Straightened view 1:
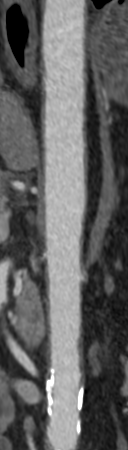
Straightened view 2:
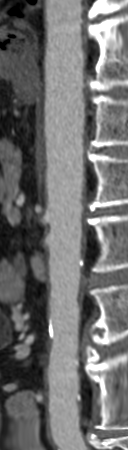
CT angiography: the aorta straightened along its center line, two perpendicular views.
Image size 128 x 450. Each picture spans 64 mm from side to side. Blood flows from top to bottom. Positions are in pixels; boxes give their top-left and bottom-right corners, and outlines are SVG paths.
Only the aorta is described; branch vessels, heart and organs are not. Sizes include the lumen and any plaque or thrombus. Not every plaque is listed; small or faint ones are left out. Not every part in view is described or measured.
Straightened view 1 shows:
Aorta from the descending thoracic part to the abdominal part outline M47 0H83V206L77 240L75 347L77 383L84 391L78 416L81 430L72 449L47 443L51 407L46 386L53 360L46 256L48 97L43 33Z: not aneurysmal, dissected or narrowed, up to about 19 mm wide on this picture. Wall calcification: (x=50, y=400); (x=78, y=428); (x=80, y=400).
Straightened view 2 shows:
Aorta from the descending thoracic part to the abdominal part outline M48 0H79L83 20L79 23L83 117L78 244L82 264L75 298L74 357L81 398L75 401L77 423L84 444L68 449H58L49 410L53 341L46 329L52 312L45 132Z: not aneurysmal, dissected or narrowed, up to about 18 mm wide on this picture. Wall calcification: (x=51, y=332); (x=81, y=263).
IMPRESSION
No aneurysm, dissection or stenosis here. Atherosclerosis, with calcified plaque.